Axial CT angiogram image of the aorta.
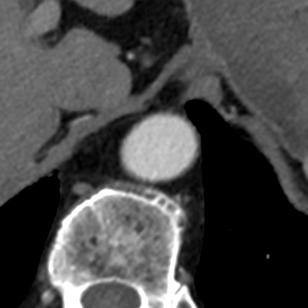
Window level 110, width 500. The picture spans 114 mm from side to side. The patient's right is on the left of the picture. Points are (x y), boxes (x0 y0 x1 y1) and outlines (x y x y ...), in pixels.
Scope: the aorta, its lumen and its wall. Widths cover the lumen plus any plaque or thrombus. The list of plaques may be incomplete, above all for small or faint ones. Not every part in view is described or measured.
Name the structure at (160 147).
Patent lumen of the aorta.
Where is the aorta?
(122 115 195 179).
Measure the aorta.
Short axis about 24 mm (oblique cut).
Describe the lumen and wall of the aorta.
Patent lumen: near 230 HU.
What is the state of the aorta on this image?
No aneurysm, dissection or stenosis.